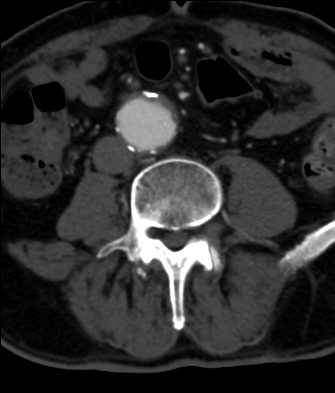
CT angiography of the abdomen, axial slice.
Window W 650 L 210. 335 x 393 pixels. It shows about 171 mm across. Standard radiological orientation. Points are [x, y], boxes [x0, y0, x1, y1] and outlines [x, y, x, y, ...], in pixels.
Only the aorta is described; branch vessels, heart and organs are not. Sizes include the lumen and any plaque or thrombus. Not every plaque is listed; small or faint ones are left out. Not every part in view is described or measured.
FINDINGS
Abdominal aorta [114, 92, 178, 154]: aneurysmal dilatation, about 32 mm across. Contrast-filled lumen: [146, 124]. Non-calcified wall material: [165, 102], along the left anterior wall. Calcified plaque: [131, 148], along the right posterior wall; [150, 94], along the anterior wall.
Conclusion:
Aneurysm of the abdominal aorta. Calcified and non-calcified wall material.